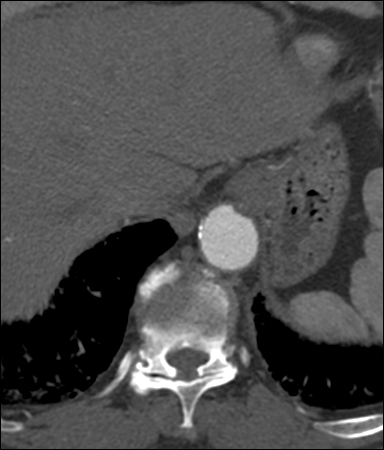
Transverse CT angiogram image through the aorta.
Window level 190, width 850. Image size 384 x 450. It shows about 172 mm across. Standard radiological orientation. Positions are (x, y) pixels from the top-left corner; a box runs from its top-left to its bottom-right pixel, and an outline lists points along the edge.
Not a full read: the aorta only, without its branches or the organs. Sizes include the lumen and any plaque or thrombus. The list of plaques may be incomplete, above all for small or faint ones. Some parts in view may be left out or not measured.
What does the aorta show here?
Aorta: (198, 206)-(255, 267)
- finding: no aneurysm, dissection or stenosis
- size: short axis about 24 mm (oblique cut)
- lumen: about 360 HU